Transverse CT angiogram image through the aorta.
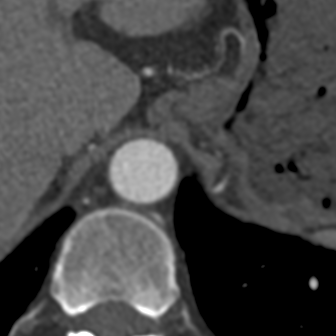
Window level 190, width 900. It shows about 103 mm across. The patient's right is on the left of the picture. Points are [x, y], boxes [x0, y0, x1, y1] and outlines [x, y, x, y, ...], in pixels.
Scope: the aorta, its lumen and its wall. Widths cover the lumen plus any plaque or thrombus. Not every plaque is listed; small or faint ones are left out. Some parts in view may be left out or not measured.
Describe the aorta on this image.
Aorta [110, 140, 175, 203]: single lumen, without aneurysm or stenosis, about 20 mm across.